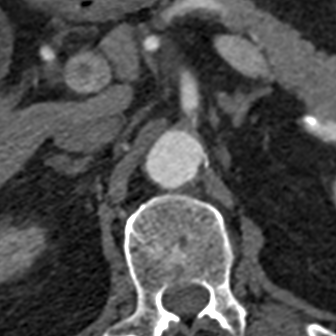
Axial CT angiography image of the aorta.
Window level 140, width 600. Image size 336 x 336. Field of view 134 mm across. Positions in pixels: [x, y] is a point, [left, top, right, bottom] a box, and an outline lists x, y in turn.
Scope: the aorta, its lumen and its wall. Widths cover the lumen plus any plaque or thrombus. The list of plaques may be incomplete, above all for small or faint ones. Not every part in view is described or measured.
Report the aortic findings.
Aorta: [147, 131, 206, 186]
- finding: no aneurysm, dissection or stenosis
- size: 24 x 20 mm